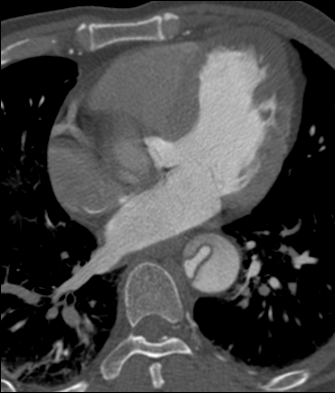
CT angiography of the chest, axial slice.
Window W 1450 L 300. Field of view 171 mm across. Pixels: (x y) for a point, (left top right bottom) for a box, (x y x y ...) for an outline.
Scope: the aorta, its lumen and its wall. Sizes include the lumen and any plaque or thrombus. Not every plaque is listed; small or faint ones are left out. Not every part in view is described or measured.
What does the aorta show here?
Descending aorta outline (205 233 214 233 225 238 236 249 239 256 239 269 236 277 222 291 205 292 196 289 182 270 183 249 195 236): dissection, about 30 mm across. True lumen: (191 264), on the right side, near 550 HU. False lumen: (219 272), around most of the circumference, near 460 HU.